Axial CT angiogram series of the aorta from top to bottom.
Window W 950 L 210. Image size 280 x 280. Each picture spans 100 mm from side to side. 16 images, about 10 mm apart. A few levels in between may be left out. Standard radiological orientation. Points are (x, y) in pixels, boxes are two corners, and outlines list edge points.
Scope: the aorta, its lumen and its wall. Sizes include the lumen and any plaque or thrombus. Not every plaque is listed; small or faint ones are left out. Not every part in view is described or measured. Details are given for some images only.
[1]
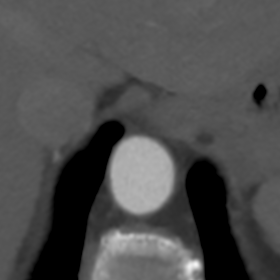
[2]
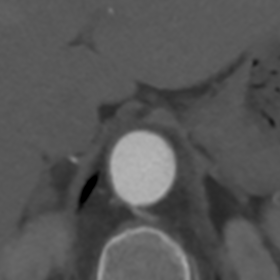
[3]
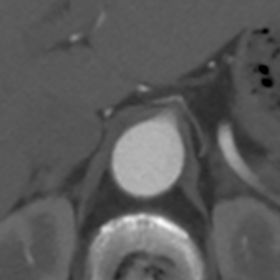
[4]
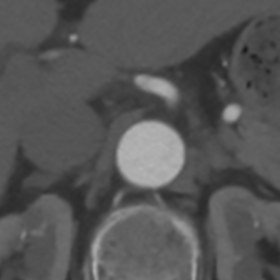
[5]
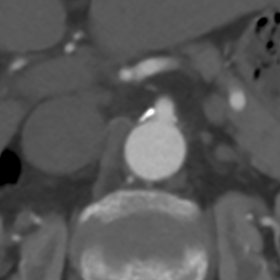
Image 2. Aorta outline (129, 134) (155, 136) (169, 152) (171, 178) (167, 188) (152, 201) (133, 203) (117, 191) (112, 159) (119, 143): no aneurysm, dissection or stenosis, measuring 25 by 21 mm.
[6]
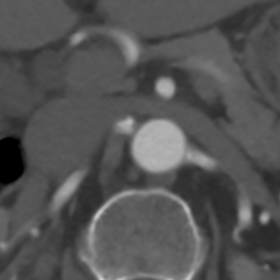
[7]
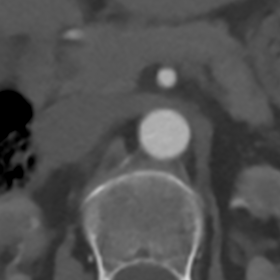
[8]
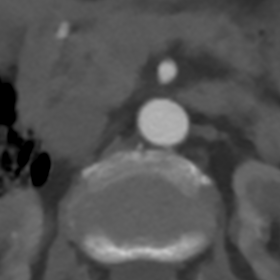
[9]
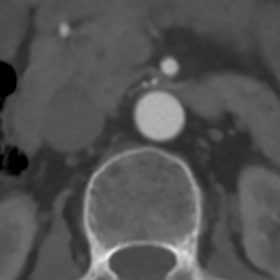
Image 9. Abdominal aorta outline (154, 93) (171, 97) (180, 108) (178, 128) (165, 137) (148, 135) (138, 122) (140, 103): single lumen, without aneurysm or stenosis, measuring 16 by 15 mm.
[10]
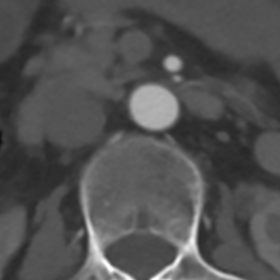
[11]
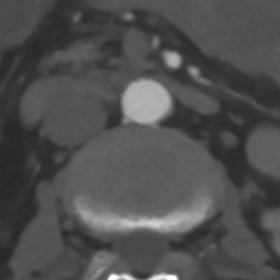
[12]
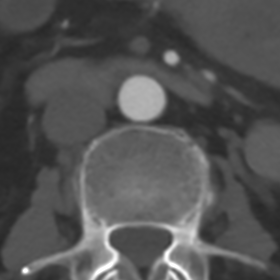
Image 11. Abdominal aorta outline (138, 82) (152, 82) (165, 91) (167, 109) (160, 116) (152, 120) (136, 120) (125, 112) (125, 93): single lumen, without aneurysm or stenosis, measuring 16 by 14 mm.
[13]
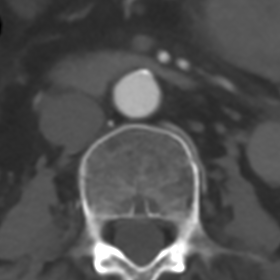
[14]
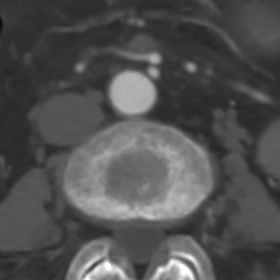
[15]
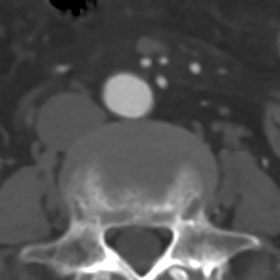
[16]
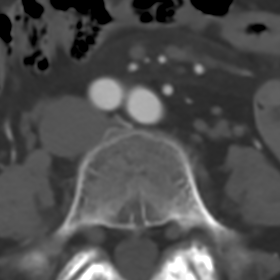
Image 14. Abdominal aorta outline (126, 72) (142, 76) (152, 88) (152, 99) (142, 111) (124, 111) (114, 101) (114, 82): no aneurysm, dissection or stenosis, diameter about 14 mm.
Impression:
No aneurysm, dissection or stenosis on these images. Atherosclerosis, with aortic wall calcification.